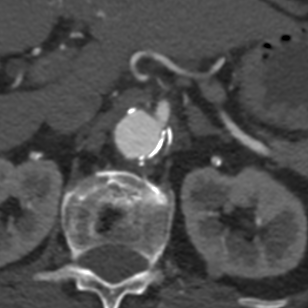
CT angiogram of the abdomen, axial slice.
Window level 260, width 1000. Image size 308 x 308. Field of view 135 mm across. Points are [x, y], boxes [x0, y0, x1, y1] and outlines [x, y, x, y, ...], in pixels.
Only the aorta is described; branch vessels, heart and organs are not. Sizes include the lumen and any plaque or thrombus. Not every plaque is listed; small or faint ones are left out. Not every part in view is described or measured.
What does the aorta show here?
Abdominal aorta outline [129, 108, 162, 113, 168, 118, 172, 142, 168, 150, 154, 162, 137, 164, 126, 158, 117, 147, 115, 127]: single lumen, without aneurysm or stenosis, diameter about 25 mm. Lumen: [136, 135]. Calcified plaque: [131, 111], on the right anterior side; [159, 145], on the left posterior side.